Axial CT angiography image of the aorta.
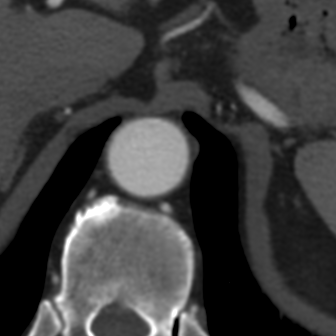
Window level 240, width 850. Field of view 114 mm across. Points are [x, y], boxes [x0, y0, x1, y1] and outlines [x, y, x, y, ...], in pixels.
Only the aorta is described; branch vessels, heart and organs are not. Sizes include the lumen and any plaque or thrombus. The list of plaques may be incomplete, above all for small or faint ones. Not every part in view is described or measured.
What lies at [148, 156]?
Lumen of the aorta.
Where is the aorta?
[108, 117, 186, 196].
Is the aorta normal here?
Single lumen, without aneurysm or stenosis.
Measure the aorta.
27 x 27 mm.
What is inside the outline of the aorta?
Lumen: about 370 HU.